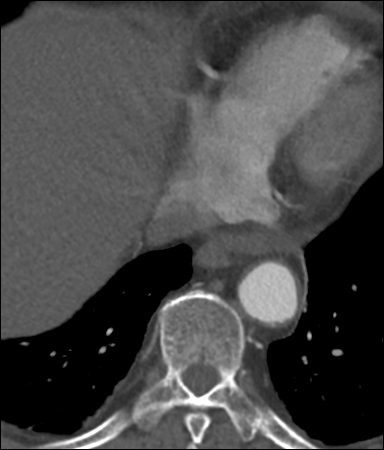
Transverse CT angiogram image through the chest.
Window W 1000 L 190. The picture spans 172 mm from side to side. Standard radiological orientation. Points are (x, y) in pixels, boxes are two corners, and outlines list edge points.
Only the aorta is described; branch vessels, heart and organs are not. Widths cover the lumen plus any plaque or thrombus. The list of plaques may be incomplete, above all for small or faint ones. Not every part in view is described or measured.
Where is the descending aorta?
Outline (265, 263) (285, 267) (293, 278) (296, 291) (294, 313) (275, 326) (269, 326) (263, 320) (250, 315) (239, 295) (239, 286) (246, 276).
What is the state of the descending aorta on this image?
No aneurysm, dissection or stenosis.
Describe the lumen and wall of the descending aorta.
Contrast-filled lumen: near 410 HU.
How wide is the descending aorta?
Diameter about 27 mm.